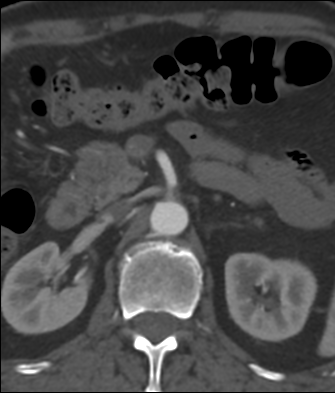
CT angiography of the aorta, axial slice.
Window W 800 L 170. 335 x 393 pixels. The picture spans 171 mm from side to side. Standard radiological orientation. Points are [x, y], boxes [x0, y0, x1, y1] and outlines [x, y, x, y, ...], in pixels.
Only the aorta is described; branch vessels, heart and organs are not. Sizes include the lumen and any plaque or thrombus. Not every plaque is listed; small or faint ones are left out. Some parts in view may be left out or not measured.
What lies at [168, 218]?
Contrast-filled lumen of the aorta.
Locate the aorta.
[151, 200, 188, 235].
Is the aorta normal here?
No aneurysm, dissection or stenosis.
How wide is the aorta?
Diameter about 19 mm.
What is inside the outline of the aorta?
Contrast-filled lumen: near 340 HU.